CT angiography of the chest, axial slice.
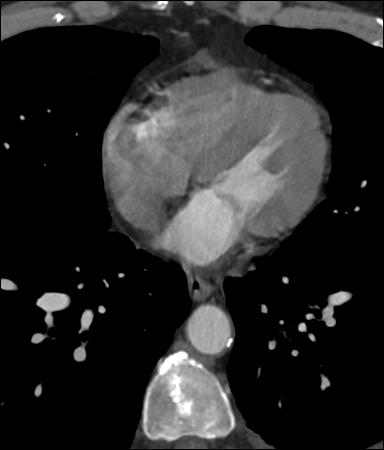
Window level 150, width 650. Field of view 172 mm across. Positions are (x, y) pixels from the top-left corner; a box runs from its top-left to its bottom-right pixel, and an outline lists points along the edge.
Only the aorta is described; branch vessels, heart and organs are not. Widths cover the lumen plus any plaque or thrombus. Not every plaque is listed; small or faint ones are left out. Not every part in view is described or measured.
Aorta:
Descending thoracic aorta outline (201, 308) (229, 311) (233, 315) (236, 332) (228, 352) (221, 359) (210, 360) (189, 336) (189, 324) (195, 312): not aneurysmal, dissected or narrowed, about 22 mm across. Lumen: outline (201, 308) (218, 309) (227, 320) (227, 341) (218, 351) (200, 350) (189, 336) (189, 324) (195, 312). Non-calcified plaque or thrombus: (217, 356), on the posterior side; (232, 324), on the left anterior side. Calcified plaque: (230, 341), along the left posterior wall.
IMPRESSION
No aneurysm, dissection or stenosis here. Atherosclerosis, with calcified plaque and non-calcified plaque or thrombus.